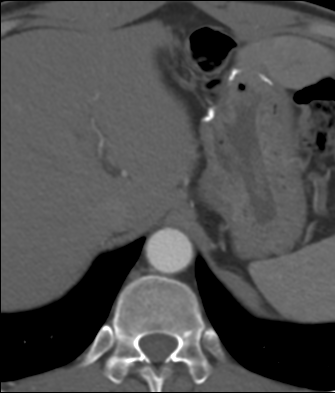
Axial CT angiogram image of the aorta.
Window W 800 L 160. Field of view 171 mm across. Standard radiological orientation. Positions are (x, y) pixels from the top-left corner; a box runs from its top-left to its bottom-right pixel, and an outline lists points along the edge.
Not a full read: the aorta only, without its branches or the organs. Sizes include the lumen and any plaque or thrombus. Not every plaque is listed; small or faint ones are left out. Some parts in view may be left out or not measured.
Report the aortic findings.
[{"segment": "aorta", "location": "(147, 228)-(192, 271)", "finding": "single lumen, without aneurysm or stenosis", "size": "23 x 22 mm"}]